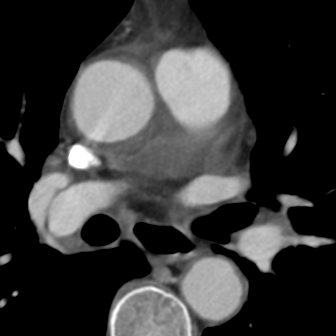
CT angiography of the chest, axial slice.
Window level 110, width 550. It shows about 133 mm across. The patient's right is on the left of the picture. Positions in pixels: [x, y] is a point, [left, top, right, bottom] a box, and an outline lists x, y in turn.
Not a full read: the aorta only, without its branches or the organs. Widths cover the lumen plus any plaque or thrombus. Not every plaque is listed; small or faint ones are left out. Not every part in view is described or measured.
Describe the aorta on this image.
Proximal ascending aorta [75, 64, 153, 139]: not aneurysmal, dissected or narrowed, diameter about 32 mm.
Descending thoracic aorta [183, 257, 246, 318]: no aneurysm, dissection or stenosis, 26 x 25 mm. Contrast-filled lumen: about 210 HU. Non-calcified wall material: [239, 273], along the left wall, near 50 HU.